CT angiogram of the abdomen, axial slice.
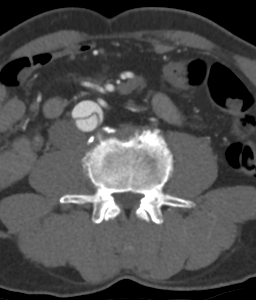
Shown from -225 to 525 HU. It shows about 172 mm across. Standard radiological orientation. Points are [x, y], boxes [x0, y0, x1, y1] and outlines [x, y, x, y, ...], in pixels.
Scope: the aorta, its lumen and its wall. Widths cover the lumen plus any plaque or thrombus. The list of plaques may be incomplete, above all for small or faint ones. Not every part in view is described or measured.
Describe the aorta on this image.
[{"segment": "abdominal aorta", "location": "[73, 101, 101, 130]", "finding": "dissected, with a true and a false lumen", "size": "20 x 19 mm", "true lumen": "[91, 124], along the posterior wall", "false lumen": "[84, 109], on the anterior side, near 350 HU"}]